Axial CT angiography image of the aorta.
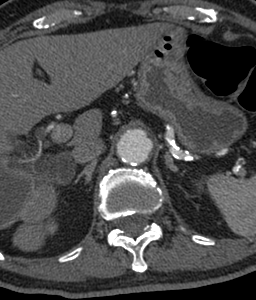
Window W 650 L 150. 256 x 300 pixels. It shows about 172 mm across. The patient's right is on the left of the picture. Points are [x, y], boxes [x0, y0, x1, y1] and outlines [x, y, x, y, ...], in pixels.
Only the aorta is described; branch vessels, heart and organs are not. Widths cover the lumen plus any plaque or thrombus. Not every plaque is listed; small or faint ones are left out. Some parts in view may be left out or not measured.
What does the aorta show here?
Aorta outline [131, 127, 144, 129, 152, 140, 150, 153, 137, 165, 130, 165, 124, 162, 117, 152, 117, 144, 120, 135]: not aneurysmal, dissected or narrowed, about 25 mm across. Patent lumen: outline [134, 129, 140, 130, 141, 135, 149, 139, 152, 144, 147, 156, 139, 163, 128, 161, 117, 152, 117, 144, 121, 140, 120, 137, 122, 137, 124, 133, 128, 133, 130, 130], about 260 HU. Calcified plaque: [124, 160], on the right posterior side; [133, 164], on the posterior side.